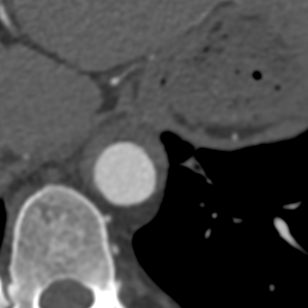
CT angiography of the aorta, axial slice.
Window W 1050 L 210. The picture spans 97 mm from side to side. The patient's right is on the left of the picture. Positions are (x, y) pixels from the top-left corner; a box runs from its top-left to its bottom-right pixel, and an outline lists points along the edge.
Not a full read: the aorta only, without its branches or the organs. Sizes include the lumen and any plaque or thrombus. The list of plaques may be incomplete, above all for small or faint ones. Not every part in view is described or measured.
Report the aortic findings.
Aorta outline (117, 122) (130, 122) (150, 131) (165, 157) (165, 170) (156, 189) (147, 198) (131, 204) (115, 204) (98, 196) (83, 170) (83, 156) (91, 138): non-enhancing thickening of the wall, diameter about 26 mm. Patent lumen: outline (120, 141) (139, 146) (154, 167) (154, 189) (147, 198) (131, 204) (111, 202) (93, 180) (98, 156), along the posterior wall, taking 60% of the vessel's area, about 440 HU. Wall thickening: (124, 132), on the anterior side, near 50 HU.